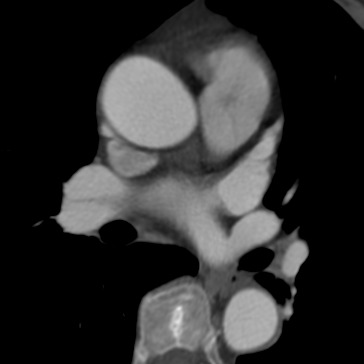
Axial CT angiogram image of the chest.
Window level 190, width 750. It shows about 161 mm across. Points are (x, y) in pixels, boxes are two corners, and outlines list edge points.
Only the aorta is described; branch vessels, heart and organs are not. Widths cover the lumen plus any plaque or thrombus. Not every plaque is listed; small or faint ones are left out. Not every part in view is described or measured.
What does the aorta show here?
Proximal ascending aorta outline (135, 57) (144, 57) (168, 71) (191, 100) (194, 124) (185, 136) (171, 144) (138, 144) (124, 136) (107, 118) (103, 103) (106, 84) (112, 72) (122, 62): slightly wide (borderline), with no dissection or stenosis, short axis about 35 mm (oblique cut). Lumen: about 300 HU.
Descending thoracic aorta outline (247, 290) (258, 291) (273, 303) (276, 325) (273, 334) (265, 342) (250, 348) (235, 348) (225, 335) (225, 313) (231, 299): not aneurysmal, dissected or narrowed, measuring 27 by 23 mm. Lumen: about 320 HU.